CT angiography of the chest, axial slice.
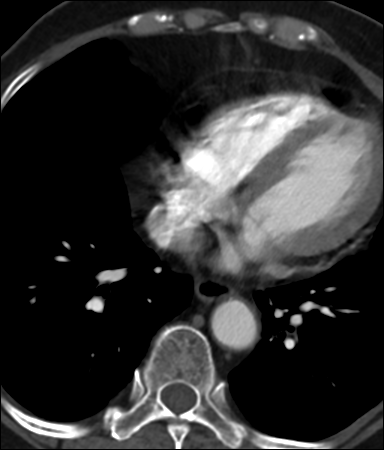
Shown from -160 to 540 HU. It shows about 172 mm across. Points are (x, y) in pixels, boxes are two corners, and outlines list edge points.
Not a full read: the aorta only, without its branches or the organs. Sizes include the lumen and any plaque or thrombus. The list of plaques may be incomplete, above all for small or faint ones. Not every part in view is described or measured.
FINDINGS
Descending aorta (212, 299)-(255, 348): single lumen, without aneurysm or stenosis, measuring 23 by 19 mm.
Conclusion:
No aneurysm, dissection or stenosis here.